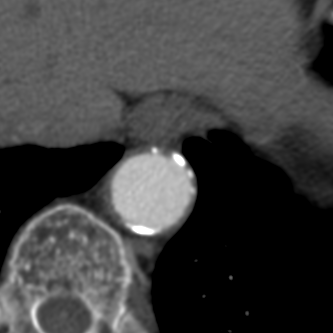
Transverse CT angiography image through the chest.
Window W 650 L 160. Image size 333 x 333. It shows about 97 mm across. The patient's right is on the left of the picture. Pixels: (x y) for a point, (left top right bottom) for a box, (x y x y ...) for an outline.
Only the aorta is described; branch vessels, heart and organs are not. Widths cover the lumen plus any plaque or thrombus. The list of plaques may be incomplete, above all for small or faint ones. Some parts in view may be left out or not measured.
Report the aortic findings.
Descending thoracic aorta outline (150 150 185 159 192 195 171 225 155 234 138 234 117 219 113 176 129 157): single lumen, without aneurysm or stenosis, 26 x 23 mm. Wall calcification: (142 230), along the right posterior wall; (179 159), on the left anterior side.